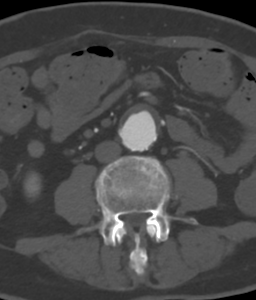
Transverse CT angiography image through the abdomen.
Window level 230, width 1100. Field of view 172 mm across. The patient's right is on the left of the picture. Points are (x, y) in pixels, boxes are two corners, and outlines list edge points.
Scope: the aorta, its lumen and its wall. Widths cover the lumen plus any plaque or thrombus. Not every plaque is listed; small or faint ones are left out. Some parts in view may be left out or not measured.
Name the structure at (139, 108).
Non-calcified plaque or thrombus in the abdominal aorta.
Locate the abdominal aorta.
(119, 104)-(158, 151).
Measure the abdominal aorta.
Measuring 33 by 26 mm.
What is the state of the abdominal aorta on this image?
Aneurysmal dilatation.
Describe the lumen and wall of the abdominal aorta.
Lumen: outline (143, 111) (147, 112) (153, 120) (156, 135) (148, 146) (136, 151) (134, 148) (130, 149) (124, 144) (125, 142) (122, 138) (123, 133) (121, 130) (131, 115), near 460 HU. Non-calcified plaque or thrombus: outline (137, 104) (147, 104) (155, 110) (158, 116) (158, 132) (156, 132) (154, 120) (145, 110) (131, 114) (124, 124) (121, 124) (125, 113), on the anterior side.